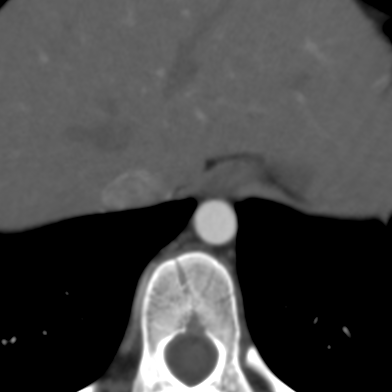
Transverse CT angiogram image through the aorta.
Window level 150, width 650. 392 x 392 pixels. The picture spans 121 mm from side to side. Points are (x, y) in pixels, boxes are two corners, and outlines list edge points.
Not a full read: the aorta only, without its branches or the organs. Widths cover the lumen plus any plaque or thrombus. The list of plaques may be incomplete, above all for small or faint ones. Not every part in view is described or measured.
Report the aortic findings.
Aorta (196, 201)-(234, 241): not aneurysmal, dissected or narrowed, measuring 13 by 12 mm.